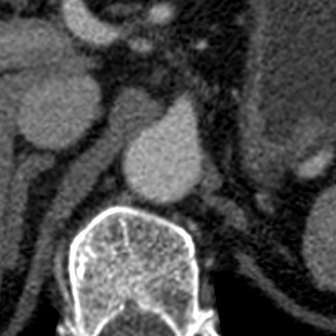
Axial CT angiography image of the aorta.
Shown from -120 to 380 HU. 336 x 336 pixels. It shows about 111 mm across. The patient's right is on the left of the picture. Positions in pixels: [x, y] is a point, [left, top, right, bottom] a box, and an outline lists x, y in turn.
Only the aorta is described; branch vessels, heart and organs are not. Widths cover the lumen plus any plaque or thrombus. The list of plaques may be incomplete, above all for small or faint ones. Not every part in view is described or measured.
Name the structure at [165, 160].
Patent lumen of the aorta.
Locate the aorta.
[124, 119, 200, 201].
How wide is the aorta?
28 x 25 mm.
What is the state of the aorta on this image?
No aneurysm, dissection or stenosis.
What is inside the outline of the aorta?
Patent lumen: about 190 HU.